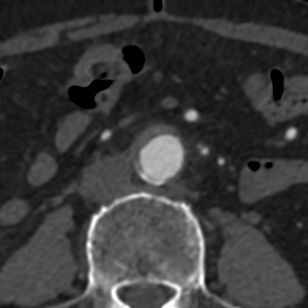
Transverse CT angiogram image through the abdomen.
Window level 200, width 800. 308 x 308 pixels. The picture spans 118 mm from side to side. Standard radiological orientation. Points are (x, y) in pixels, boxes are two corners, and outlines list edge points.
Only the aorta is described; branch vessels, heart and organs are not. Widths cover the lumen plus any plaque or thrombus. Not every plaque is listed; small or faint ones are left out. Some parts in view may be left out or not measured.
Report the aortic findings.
[{"segment": "abdominal aorta", "location": "(135, 126)-(184, 184)", "finding": "not aneurysmal, dissected or narrowed", "size": "23 x 19 mm", "contrast-filled lumen": "outline (165, 134) (175, 138) (181, 145) (182, 160) (181, 166) (170, 177) (164, 178) (142, 168) (140, 152) (154, 138)", "non-calcified plaque or thrombus": "outline (154, 126) (170, 127) (178, 136) (176, 138) (168, 133) (158, 135) (142, 147) (136, 157) (136, 140) (146, 129), on the anterior side"}]